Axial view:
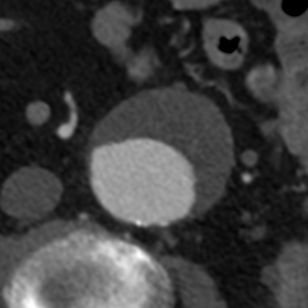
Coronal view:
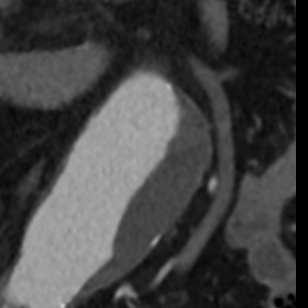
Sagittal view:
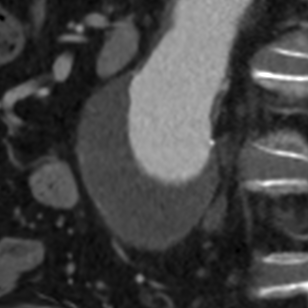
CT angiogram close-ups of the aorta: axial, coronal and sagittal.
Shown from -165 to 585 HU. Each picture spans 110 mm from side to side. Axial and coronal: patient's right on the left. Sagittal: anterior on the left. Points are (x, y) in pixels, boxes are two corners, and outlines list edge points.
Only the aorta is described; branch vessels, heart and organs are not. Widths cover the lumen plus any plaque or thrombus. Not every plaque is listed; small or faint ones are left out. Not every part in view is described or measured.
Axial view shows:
Abdominal aorta (91, 89)-(233, 225): aneurysmal, measuring 53 by 47 mm. Patent lumen: outline (128, 139) (159, 141) (186, 161) (192, 172) (193, 200) (183, 216) (169, 219) (166, 223) (153, 221) (144, 225) (116, 216) (102, 204) (93, 187) (93, 153) (103, 145) (124, 143), on the right posterior side. Non-calcified plaque or thrombus: outline (151, 89) (192, 91) (204, 96) (214, 104) (227, 128) (233, 146) (231, 170) (218, 198) (195, 212) (189, 210) (194, 200) (191, 166) (171, 146) (151, 138) (127, 138) (123, 142) (103, 144) (97, 148) (92, 146) (98, 127) (119, 104), on the left anterior side, near 30 HU.
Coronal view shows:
Abdominal aorta outline (136, 74) (168, 81) (173, 91) (182, 91) (206, 114) (210, 158) (200, 183) (132, 272) (80, 296) (72, 306) (0, 306) (23, 253) (32, 209) (39, 208) (43, 192) (58, 178) (56, 171) (96, 114) (92, 111) (104, 106): aneurysm, greatest width here about 44 mm. Patent lumen: (92, 195). Non-calcified plaque or thrombus: (4, 301); (163, 193).
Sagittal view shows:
Abdominal aorta (165, 0)-(252, 37): not aneurysmal, dissected or narrowed, cut off-center by this plane. Non-calcified plaque or thrombus: (172, 4).
Abdominal aorta (77, 31)-(232, 247): aneurysm, up to about 46 mm wide on this picture. Patent lumen: (172, 109). Non-calcified plaque or thrombus: (150, 211).
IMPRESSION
Aneurysm of the abdominal aorta. Non-calcified plaque or thrombus.